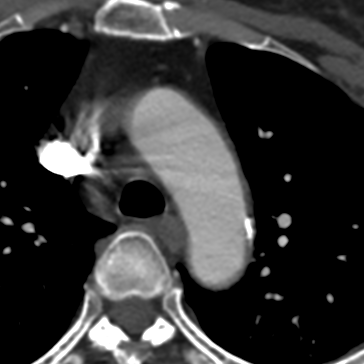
Axial CT angiogram image of the upper chest.
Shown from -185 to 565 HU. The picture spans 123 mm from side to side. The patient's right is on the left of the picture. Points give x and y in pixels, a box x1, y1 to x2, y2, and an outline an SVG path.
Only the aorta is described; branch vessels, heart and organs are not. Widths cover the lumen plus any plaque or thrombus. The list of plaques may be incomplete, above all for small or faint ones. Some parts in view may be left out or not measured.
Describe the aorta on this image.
Aortic arch outline M160 91L176 93L214 129L234 165L242 207L252 221V241L242 249L240 265L218 281H203L197 275L191 231L175 191L136 144L134 115Z: single lumen, without aneurysm or stenosis, seen along its length, about 24 mm in width. Contrast-filled lumen: near 290 HU. Wall calcification: (x=249, y=229).